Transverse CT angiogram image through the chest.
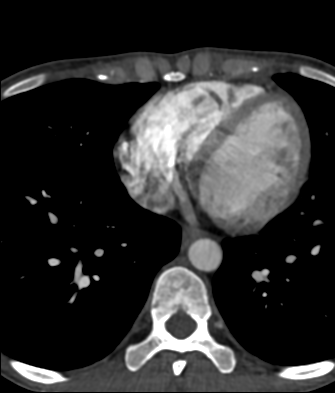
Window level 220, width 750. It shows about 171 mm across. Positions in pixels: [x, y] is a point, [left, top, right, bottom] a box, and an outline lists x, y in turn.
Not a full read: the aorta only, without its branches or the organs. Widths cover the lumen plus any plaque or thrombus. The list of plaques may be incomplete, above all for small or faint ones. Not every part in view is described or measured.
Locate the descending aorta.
Outline [201, 238, 212, 241, 219, 249, 220, 259, 214, 269, 199, 269, 190, 260, 190, 246].
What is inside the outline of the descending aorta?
Contrast-filled lumen: about 300 HU.
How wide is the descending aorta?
Measuring 17 by 16 mm.
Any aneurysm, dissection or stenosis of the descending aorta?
Normal.